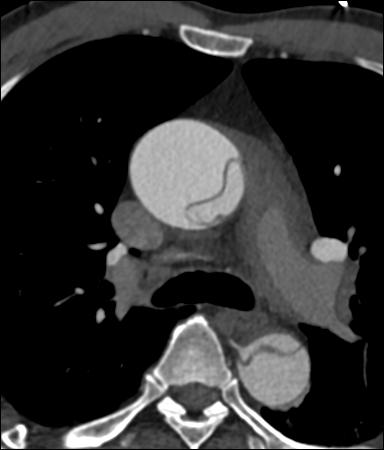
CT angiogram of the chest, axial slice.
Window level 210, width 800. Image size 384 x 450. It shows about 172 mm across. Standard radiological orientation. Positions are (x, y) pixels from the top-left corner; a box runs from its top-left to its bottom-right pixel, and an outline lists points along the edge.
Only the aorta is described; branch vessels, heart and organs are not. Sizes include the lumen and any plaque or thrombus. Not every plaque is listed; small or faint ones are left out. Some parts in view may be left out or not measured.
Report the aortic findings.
Ascending aorta: (131, 120)-(243, 228)
- finding: dissection, with two lumens
- size: diameter about 50 mm
- true lumen: outline (237, 164) (240, 164) (243, 171) (243, 193) (236, 207) (227, 215) (218, 215) (215, 218) (218, 219) (216, 224) (198, 228) (218, 193) (225, 188) (225, 182), on the left posterior side, near 350 HU
- false lumen: (178, 170), about 370 HU
Descending thoracic aorta: (239, 335)-(308, 405)
- finding: dissected, with a true and a false lumen
- size: 32 x 31 mm
- true lumen: outline (265, 335) (289, 335) (295, 343) (289, 353) (276, 352) (270, 345) (262, 345) (258, 353) (251, 354) (243, 360) (240, 356) (242, 349), along the anterior wall, near 290 HU
- false lumen: (277, 380), about 300 HU
The ascending aorta is involved: Stanford type A.